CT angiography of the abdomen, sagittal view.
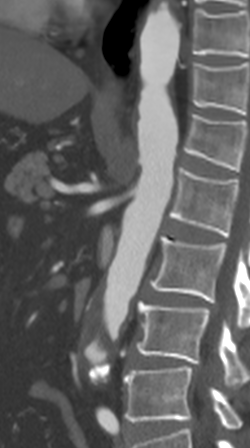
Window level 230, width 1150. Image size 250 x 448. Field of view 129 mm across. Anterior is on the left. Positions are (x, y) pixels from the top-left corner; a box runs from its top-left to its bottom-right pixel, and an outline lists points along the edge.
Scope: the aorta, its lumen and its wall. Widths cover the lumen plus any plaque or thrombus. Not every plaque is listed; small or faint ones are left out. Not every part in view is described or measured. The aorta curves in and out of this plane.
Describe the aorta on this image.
Aorta from the descending thoracic part to the abdominal part: outline (158, 11) (167, 11) (178, 34) (172, 71) (164, 83) (175, 124) (169, 195) (143, 259) (146, 266) (120, 323) (110, 329) (106, 314) (110, 270) (127, 209) (136, 200) (144, 171) (139, 131) (146, 84) (141, 72) (141, 38) (149, 16)
- finding: single lumen, without aneurysm or stenosis
- size: up to about 19 mm wide on this picture